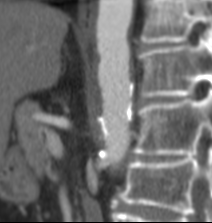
Sagittal CT angiogram reformat of the abdominal aorta.
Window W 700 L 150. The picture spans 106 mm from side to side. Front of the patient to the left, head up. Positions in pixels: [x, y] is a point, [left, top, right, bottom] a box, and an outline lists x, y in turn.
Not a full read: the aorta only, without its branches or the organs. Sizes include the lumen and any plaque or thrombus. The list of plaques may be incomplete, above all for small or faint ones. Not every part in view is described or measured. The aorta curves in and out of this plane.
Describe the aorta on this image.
Aorta from the descending thoracic part to the abdominal part [92, 0, 136, 162]: not aneurysmal, dissected or narrowed, greatest width here about 20 mm. Patent lumen: outline [100, 0, 131, 0, 126, 30, 128, 96, 124, 105, 128, 143, 122, 157, 114, 162, 104, 159, 112, 151, 105, 140, 111, 131, 102, 116, 105, 100, 98, 78]. Non-calcified wall material: [97, 85]; outline [96, 100, 104, 101, 103, 111, 94, 115, 93, 108, 96, 106]; [130, 35]. Wall calcification: [101, 119]; [102, 154]; [129, 113]; [131, 87].